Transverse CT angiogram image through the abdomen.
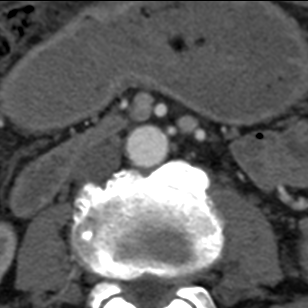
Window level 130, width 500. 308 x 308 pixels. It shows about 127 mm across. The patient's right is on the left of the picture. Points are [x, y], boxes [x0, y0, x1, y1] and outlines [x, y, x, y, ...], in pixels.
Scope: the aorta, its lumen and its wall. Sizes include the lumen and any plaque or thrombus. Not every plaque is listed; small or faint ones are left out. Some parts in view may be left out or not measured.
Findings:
Abdominal aorta [128, 127, 166, 165]: not aneurysmal, dissected or narrowed, measuring 17 by 16 mm.
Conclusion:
No aneurysm, dissection or stenosis here.